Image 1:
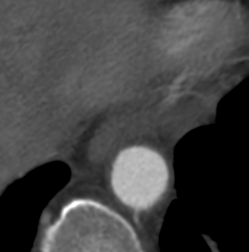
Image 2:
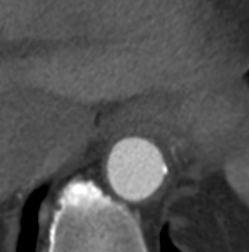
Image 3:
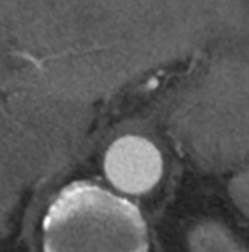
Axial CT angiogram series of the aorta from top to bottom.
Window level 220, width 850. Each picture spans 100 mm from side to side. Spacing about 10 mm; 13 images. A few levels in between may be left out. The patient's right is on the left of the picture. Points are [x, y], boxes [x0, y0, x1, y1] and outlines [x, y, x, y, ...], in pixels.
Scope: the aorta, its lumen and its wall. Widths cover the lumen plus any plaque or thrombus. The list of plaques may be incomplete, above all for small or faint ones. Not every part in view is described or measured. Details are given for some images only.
Image 2. Descending aorta [109, 138, 169, 202]: not aneurysmal, dissected or narrowed, 27 x 24 mm. Non-calcified plaque or thrombus: [160, 189], on the left posterior side. Calcified plaque: [164, 169], on the left side.
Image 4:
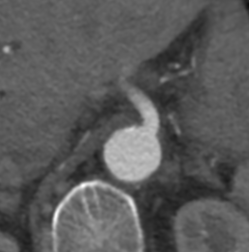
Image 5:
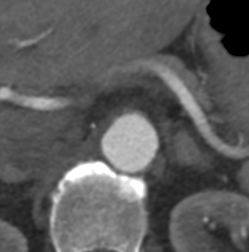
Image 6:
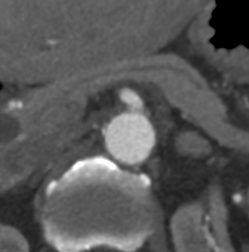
Image 5. Aorta [102, 114, 156, 172]: not aneurysmal, dissected or narrowed, about 22 mm across.
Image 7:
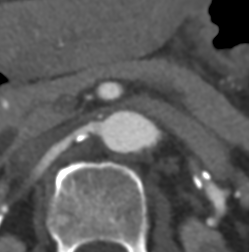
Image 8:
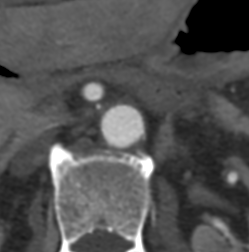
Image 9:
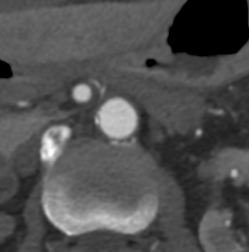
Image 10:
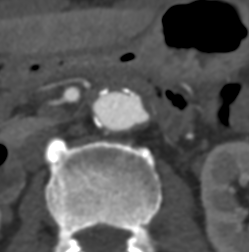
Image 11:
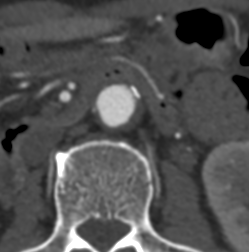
Image 7. Aorta [99, 111, 158, 160]: single lumen, without aneurysm or stenosis, about 19 mm wide, cut at a slant. Non-calcified plaque or thrombus: [143, 153], along the left posterior wall.
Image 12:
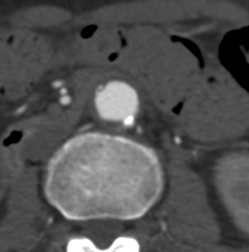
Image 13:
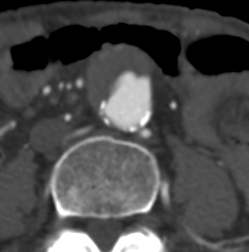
Image 13. Abdominal aorta [90, 48, 151, 128]: aneurysmal dilatation, measuring 34 by 25 mm. Contrast-filled lumen: [128, 88], on the left posterior side. Non-calcified plaque or thrombus: [108, 68], along the anterior wall.
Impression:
Aneurysm of the abdominal aorta, seen on image 13, widest on image 13 (short axis about 25 mm). Calcified and non-calcified wall material.